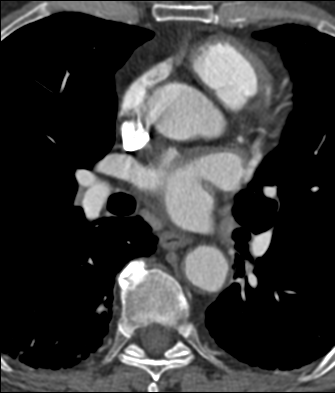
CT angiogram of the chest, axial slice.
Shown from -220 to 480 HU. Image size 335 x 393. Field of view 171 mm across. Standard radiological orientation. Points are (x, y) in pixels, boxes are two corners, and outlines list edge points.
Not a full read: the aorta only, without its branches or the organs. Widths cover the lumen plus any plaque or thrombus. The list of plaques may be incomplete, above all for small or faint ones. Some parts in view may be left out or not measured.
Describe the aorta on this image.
Descending aorta (182, 246)-(228, 292): no aneurysm, dissection or stenosis, 24 x 24 mm. Patent lumen: near 250 HU.